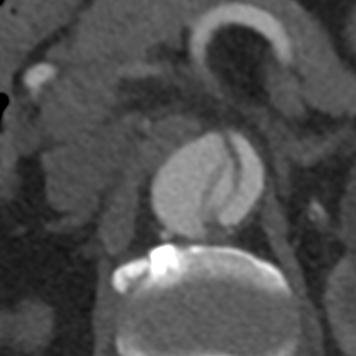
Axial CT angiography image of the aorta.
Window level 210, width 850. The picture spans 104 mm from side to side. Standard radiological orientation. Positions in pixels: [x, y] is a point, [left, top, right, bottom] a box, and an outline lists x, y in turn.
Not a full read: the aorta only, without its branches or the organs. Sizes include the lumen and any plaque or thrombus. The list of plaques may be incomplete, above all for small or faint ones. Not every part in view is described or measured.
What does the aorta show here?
Aorta: outline [206, 135, 240, 137, 260, 161, 262, 189, 232, 228, 216, 235, 187, 235, 174, 231, 157, 214, 155, 181, 180, 149]
- finding: dissection
- size: measuring 34 by 27 mm
- true lumen: outline [233, 137, 240, 137, 260, 161, 262, 189, 239, 219, 222, 224, 221, 209, 208, 205, 208, 200, 226, 166, 232, 170, 232, 193, 236, 195, 240, 189, 242, 161], on the left side, about 300 HU
- false lumen: [181, 188], on the right side, about 280 HU
- non-calcified wall material: outline [207, 189, 207, 205, 219, 210, 220, 223, 228, 227, 216, 235, 203, 235, 198, 216, 201, 197], on the posterior side, near 120 HU